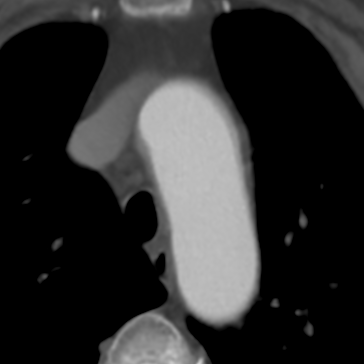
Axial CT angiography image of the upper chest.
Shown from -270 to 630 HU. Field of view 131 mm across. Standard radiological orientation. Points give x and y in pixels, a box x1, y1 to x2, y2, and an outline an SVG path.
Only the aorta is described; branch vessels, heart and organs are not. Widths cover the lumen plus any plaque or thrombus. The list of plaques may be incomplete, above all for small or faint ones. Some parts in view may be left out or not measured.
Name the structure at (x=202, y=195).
Lumen of the aortic arch.
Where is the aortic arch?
x1=141 y1=86 x2=253 y2=318.
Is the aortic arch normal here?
No aneurysm, dissection or stenosis.
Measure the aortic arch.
Seen along its length, about 28 mm in width.
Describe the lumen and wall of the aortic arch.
Lumen: about 390 HU.